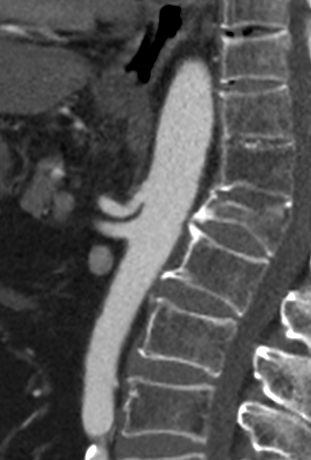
Sagittal CT angiogram reformat of the abdominal aorta.
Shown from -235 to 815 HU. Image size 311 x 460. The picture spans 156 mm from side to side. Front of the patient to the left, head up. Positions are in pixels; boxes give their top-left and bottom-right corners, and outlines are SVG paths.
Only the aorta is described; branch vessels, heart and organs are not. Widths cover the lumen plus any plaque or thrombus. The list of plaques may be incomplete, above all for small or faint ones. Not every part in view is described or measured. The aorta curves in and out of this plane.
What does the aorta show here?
Aorta from the diaphragm to the abdominal part outline M185 63H200L209 78L211 136L181 232L137 305L118 348L111 391L113 421L104 438L96 439L83 422L92 334L129 246L127 223L142 211L138 190L150 174L166 98Z: mild dilatation in the abdominal part, greatest width here about 26 mm.